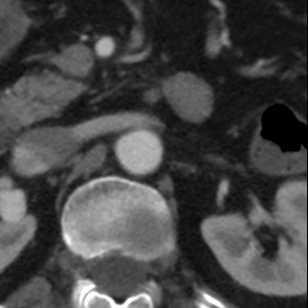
Axial CT angiogram image of the aorta.
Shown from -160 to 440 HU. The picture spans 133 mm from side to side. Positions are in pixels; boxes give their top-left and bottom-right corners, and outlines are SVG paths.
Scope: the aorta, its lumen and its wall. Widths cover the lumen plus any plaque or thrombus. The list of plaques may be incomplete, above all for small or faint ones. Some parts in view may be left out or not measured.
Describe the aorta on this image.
Aorta: outline M136 131L150 133L160 148L158 161L144 172L131 171L122 163L117 152L120 139Z
- finding: not aneurysmal, dissected or narrowed
- size: about 18 mm across
- contrast-filled lumen: near 250 HU